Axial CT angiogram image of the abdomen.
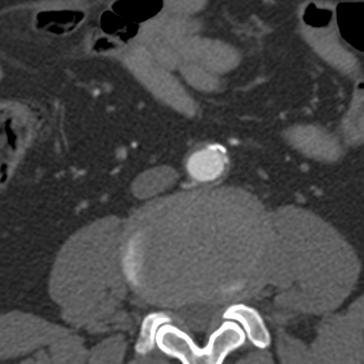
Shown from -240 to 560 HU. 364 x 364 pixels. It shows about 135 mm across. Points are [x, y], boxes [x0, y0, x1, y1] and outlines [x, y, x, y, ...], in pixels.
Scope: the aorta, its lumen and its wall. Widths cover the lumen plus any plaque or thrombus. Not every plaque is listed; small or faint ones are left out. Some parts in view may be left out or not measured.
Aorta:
Abdominal aorta [190, 143, 225, 180]: not aneurysmal, dissected or narrowed, short axis about 12 mm (oblique cut). Contrast-filled lumen: outline [208, 149, 216, 150, 222, 157, 223, 169, 217, 171, 214, 178, 199, 180, 190, 173, 190, 158, 195, 152]. Calcified plaque: [221, 148], along the left anterior wall.
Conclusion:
No aneurysm, dissection or stenosis here. Atherosclerosis, with calcified plaque.